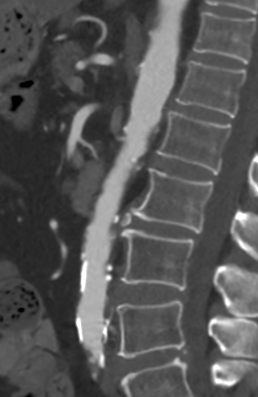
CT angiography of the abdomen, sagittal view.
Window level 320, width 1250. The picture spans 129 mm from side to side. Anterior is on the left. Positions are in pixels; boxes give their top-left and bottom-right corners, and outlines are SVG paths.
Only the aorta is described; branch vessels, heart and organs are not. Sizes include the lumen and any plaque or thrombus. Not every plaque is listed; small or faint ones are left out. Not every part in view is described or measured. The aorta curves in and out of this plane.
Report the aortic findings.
Aorta from the descending thoracic part to the abdominal part outline M159 0H187L180 13L177 73L110 225L115 242L106 261L113 270L103 308L113 312L106 342L81 344L75 314L83 233L125 142L122 130L139 78L134 72L161 20Z: not aneurysmal, dissected or narrowed, up to about 18 mm wide on this picture. Wall calcification: (x=78, y=322); (x=83, y=278); (x=104, y=331); (x=108, y=277).